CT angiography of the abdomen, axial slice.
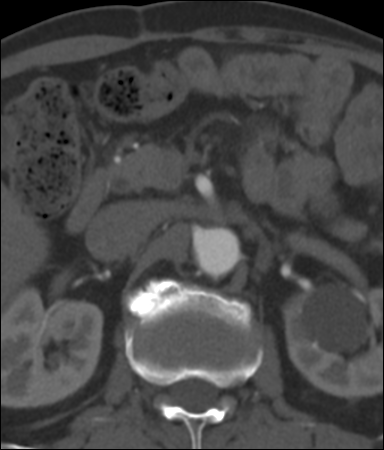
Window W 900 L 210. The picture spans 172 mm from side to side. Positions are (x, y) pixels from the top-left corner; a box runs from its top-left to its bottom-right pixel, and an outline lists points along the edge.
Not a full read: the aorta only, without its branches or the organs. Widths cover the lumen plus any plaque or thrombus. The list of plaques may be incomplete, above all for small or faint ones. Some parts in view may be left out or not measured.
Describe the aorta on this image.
[{"segment": "abdominal aorta", "location": "outline (216, 228) (230, 231) (237, 243) (237, 260) (223, 273) (210, 273) (204, 270) (194, 247) (194, 238) (199, 230)", "finding": "not aneurysmal, dissected or narrowed", "size": "22 x 20 mm", "lumen": "about 340 HU"}]